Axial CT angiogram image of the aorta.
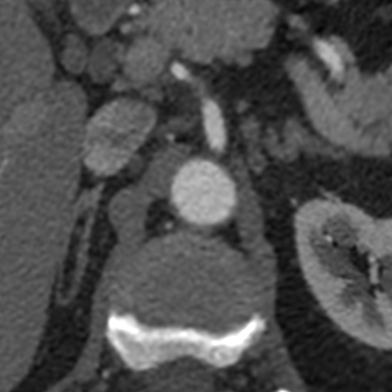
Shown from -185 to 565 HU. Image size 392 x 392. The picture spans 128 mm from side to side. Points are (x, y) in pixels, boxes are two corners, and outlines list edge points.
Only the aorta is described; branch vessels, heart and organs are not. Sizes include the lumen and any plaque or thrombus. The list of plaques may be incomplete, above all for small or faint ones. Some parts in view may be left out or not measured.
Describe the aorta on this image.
Aorta (173, 160)-(234, 223): single lumen, without aneurysm or stenosis, measuring 22 by 20 mm. Contrast-filled lumen: about 320 HU.